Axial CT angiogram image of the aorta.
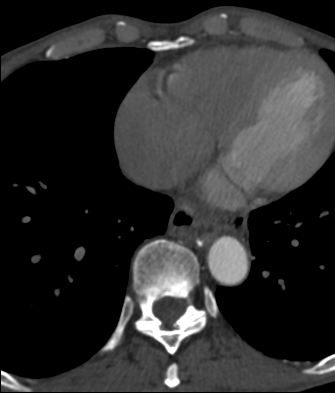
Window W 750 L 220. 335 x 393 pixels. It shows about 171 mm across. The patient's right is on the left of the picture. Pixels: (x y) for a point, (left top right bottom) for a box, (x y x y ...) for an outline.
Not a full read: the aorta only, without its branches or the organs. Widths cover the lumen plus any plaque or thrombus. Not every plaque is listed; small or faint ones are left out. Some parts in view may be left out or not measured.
Aorta:
Aorta (208 237 247 283): no aneurysm, dissection or stenosis, 24 x 20 mm. Contrast-filled lumen: near 340 HU.
Conclusion:
No aneurysm, dissection or stenosis here.